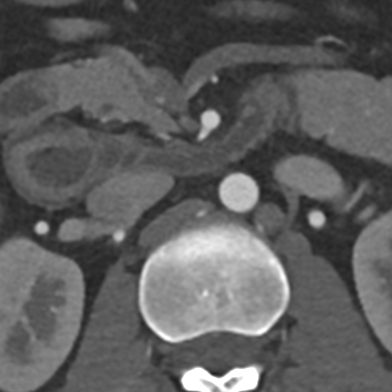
Axial CT angiography image of the abdomen.
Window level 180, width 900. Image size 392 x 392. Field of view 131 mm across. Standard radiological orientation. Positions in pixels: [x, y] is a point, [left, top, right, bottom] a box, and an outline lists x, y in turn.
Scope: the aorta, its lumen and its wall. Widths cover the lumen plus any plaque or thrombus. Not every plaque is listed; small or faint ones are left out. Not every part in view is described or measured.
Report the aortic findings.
Abdominal aorta: [221, 174, 257, 209]
- finding: unremarkable
- size: diameter about 12 mm